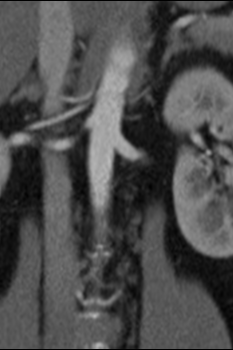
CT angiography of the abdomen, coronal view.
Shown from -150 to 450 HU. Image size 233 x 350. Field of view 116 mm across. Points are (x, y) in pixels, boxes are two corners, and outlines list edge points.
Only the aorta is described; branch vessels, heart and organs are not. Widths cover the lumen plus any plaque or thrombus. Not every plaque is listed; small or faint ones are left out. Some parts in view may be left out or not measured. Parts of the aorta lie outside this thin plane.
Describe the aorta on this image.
Aorta from the diaphragm to the abdominal part: outline (115, 47) (130, 49) (134, 58) (126, 73) (127, 85) (120, 93) (122, 103) (118, 131) (124, 141) (112, 152) (106, 190) (106, 199) (110, 203) (107, 208) (97, 211) (89, 169) (93, 131) (87, 122) (97, 104) (98, 90) (102, 85) (104, 73) (112, 61) (111, 55)
- finding: single lumen, without aneurysm or stenosis
- size: only partly in this plane